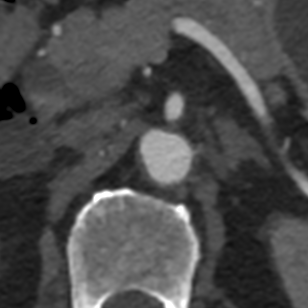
Axial CT angiography image of the abdomen.
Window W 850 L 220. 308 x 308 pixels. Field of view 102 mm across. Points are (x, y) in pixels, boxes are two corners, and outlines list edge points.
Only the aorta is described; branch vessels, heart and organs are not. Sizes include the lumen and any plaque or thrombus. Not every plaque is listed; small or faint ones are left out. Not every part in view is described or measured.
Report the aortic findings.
[{"segment": "abdominal aorta", "location": "(139, 129)-(192, 185)", "finding": "not aneurysmal, dissected or narrowed", "size": "measuring 20 by 17 mm", "contrast-filled lumen": "about 360 HU"}]